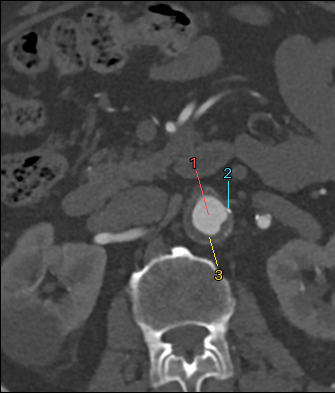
Axial CT angiography image of the abdomen.
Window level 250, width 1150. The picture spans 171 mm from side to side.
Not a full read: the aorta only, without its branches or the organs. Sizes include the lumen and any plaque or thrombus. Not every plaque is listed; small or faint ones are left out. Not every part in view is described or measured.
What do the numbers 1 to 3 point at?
1. Contrast-filled lumen of the abdominal aorta.
2. Wall calcification in the abdominal aorta.
3. Non-calcified plaque or thrombus in the abdominal aorta.
No aneurysm, dissection or stenosis here. Calcified plaque and non-calcified plaque or thrombus.